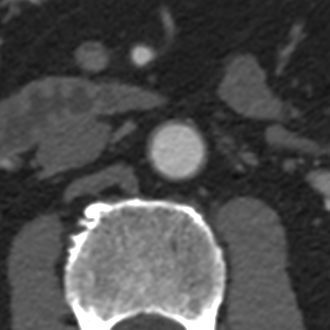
Axial CT angiography image of the abdomen.
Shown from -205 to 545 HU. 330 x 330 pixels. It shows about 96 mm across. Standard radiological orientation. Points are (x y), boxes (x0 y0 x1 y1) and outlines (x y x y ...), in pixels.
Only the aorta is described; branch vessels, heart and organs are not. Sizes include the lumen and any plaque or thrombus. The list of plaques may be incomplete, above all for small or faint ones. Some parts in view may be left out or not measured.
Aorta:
Abdominal aorta outline (169 121 192 125 207 145 202 168 183 182 160 177 146 159 150 135): no aneurysm, dissection or stenosis, 18 x 18 mm. Contrast-filled lumen: (177 150).
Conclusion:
No aneurysm, dissection or stenosis here.